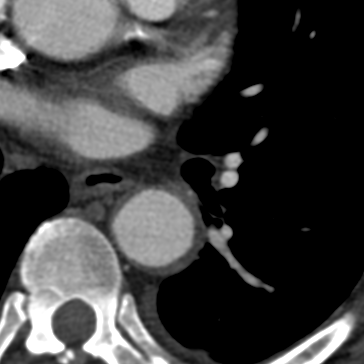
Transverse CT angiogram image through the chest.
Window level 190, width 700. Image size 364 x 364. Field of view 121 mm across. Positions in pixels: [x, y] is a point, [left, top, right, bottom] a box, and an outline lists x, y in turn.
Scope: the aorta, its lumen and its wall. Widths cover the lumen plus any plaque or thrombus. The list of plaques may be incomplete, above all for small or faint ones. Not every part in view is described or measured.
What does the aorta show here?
Descending thoracic aorta [113, 183, 201, 269]: non-enhancing thickening of the wall, 30 x 29 mm. Patent lumen: [154, 228], taking 75% of the vessel's area. Wall thickening: outline [146, 183, 170, 183, 180, 187, 193, 198, 201, 214, 201, 238, 197, 248, 186, 261, 170, 269, 165, 265, 178, 258, 192, 242, 194, 220, 174, 194, 152, 188, 144, 190], on the left side.